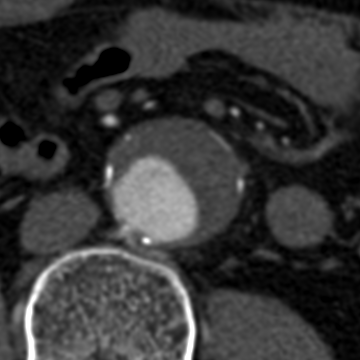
Transverse CT angiography image through the abdomen.
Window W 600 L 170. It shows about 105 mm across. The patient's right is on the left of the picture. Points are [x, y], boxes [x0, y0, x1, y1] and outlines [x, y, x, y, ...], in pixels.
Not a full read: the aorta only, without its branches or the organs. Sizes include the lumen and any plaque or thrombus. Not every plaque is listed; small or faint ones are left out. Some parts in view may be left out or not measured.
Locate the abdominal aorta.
[105, 118, 238, 249].
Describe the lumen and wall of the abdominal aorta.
Lumen: [154, 200], on the right posterior side, near 260 HU. Non-calcified wall material: outline [164, 118, 191, 121, 210, 130, 231, 154, 238, 177, 235, 202, 226, 221, 202, 242, 179, 249, 164, 249, 162, 245, 193, 229, 195, 202, 171, 166, 150, 157, 138, 159, 118, 184, 112, 184, 112, 154, 117, 146, 124, 140, 134, 141, 135, 131, 141, 125], on the left anterior side. Wall calcification: [109, 171], along the right wall; [146, 240], on the right posterior side.
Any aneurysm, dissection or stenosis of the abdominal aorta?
Aneurysmal.
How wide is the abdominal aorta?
39 x 38 mm.